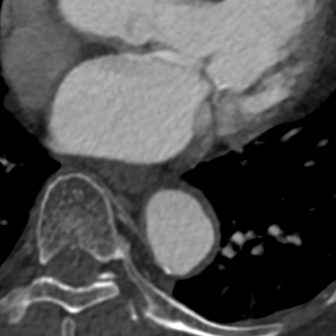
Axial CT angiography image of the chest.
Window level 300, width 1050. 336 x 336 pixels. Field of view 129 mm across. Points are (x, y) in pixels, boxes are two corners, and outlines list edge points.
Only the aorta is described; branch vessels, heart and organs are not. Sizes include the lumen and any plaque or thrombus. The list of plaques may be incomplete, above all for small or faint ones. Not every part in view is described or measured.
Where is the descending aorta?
(146, 191)-(213, 273).
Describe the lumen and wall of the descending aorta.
Contrast-filled lumen: near 420 HU. Calcified plaque: (167, 270), along the posterior wall.
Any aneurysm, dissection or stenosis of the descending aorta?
Not aneurysmal, dissected or narrowed.
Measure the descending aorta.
Short axis about 25 mm (oblique cut).